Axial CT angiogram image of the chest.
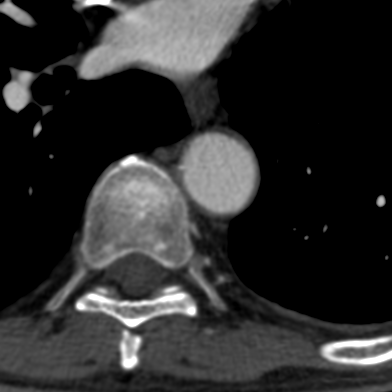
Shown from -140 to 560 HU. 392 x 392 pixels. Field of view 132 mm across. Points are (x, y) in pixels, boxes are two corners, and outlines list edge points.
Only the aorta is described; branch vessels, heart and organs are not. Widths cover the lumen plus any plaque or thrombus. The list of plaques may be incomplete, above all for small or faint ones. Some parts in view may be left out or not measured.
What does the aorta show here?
Descending thoracic aorta: (177, 128)-(258, 217)
- finding: single lumen, without aneurysm or stenosis
- size: diameter about 28 mm
- lumen: (219, 173)